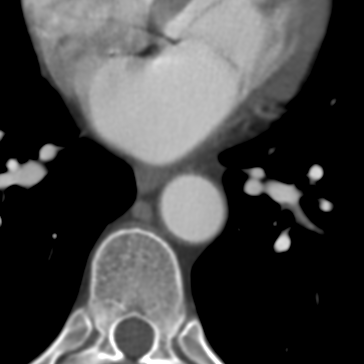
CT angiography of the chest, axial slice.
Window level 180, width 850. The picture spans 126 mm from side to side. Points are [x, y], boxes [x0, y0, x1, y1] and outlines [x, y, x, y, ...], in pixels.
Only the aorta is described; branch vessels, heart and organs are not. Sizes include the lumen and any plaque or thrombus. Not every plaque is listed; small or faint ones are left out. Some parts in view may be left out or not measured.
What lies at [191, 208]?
Contrast-filled lumen of the descending aorta.
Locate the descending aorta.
[161, 175, 222, 242].
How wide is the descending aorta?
About 23 mm across.
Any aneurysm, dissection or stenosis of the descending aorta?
Not aneurysmal, dissected or narrowed.
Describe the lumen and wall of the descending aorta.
Contrast-filled lumen: about 370 HU.